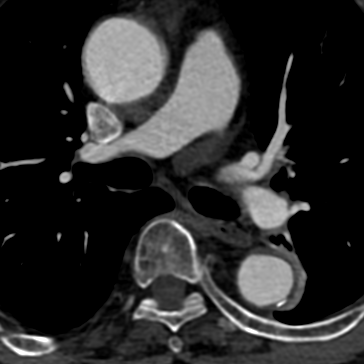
Axial CT angiography image of the chest.
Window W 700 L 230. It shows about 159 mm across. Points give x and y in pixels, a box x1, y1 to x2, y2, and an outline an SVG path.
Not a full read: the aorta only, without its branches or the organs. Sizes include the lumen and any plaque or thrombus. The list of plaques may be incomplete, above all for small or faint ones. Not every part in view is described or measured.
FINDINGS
Ascending aorta x1=85 y1=18 x2=162 y2=101: borderline in width, below aneurysm size; no dissection or stenosis, measuring 37 by 34 mm.
Descending aorta x1=238 y1=248 x2=299 y2=308: no aneurysm, dissection or stenosis, diameter about 27 mm. Patent lumen: (x=265, y=280). Non-calcified wall material: (x=266, y=252), along the anterior wall; (x=294, y=288), along the left wall. Calcified plaque: (x=279, y=304), along the left posterior wall.
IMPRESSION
Borderline calibre of the ascending aorta. Atherosclerosis, with calcified plaque and non-calcified plaque or thrombus.